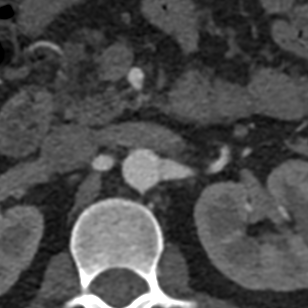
Axial CT angiography image of the abdomen.
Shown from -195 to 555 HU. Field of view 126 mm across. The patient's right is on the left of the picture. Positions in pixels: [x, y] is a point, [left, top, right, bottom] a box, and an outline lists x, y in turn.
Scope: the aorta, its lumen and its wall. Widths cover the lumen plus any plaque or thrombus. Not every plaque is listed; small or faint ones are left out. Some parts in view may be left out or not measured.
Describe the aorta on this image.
Abdominal aorta [124, 149, 170, 188]: unremarkable, about 15 mm wide, cut at a slant.